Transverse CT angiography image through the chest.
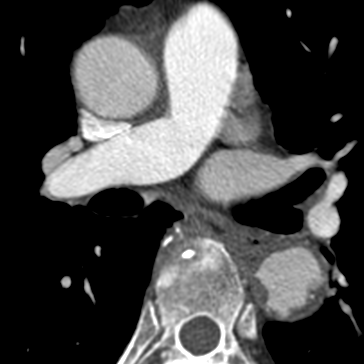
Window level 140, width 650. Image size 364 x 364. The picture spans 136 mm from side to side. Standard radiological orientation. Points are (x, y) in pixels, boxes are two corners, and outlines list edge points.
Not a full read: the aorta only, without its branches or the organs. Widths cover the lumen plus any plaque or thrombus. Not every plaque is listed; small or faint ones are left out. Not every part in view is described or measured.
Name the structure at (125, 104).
Lumen of the proximal ascending aorta.
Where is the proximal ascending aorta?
Outline (107, 37) (129, 42) (154, 67) (156, 87) (153, 98) (134, 115) (102, 118) (80, 95) (76, 83) (78, 55) (97, 38).
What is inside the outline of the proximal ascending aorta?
Lumen: near 260 HU.
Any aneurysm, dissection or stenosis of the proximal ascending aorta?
Not aneurysmal, dissected or narrowed.
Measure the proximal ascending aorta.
32 x 29 mm.
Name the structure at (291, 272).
Lumen of the descending aorta.
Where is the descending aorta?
Outline (276, 243) (298, 243) (308, 248) (321, 266) (321, 289) (316, 299) (298, 312) (280, 314) (266, 307) (252, 288) (252, 267) (256, 259).
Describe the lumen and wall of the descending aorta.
Lumen: outline (291, 248) (303, 248) (312, 256) (320, 269) (321, 280) (312, 280) (301, 305) (288, 307) (287, 314) (281, 314) (267, 305) (270, 292) (257, 273) (267, 257). Non-calcified wall material: (260, 289), on the right posterior side; (277, 248), on the right anterior side; (314, 291), on the left posterior side.
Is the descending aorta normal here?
Not aneurysmal, dissected or narrowed.
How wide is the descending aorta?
Measuring 27 by 26 mm.